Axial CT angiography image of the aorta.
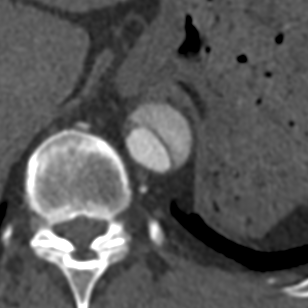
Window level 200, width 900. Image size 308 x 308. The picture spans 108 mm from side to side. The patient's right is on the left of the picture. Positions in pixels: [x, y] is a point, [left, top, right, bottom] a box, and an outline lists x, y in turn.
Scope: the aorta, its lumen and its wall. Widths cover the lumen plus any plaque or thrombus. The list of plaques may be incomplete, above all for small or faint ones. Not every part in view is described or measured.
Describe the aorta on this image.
Aorta [127, 105, 189, 171]: dissected, with a true and a false lumen, measuring 24 by 22 mm. True lumen: outline [133, 128, 151, 133, 153, 140, 165, 148, 170, 159, 168, 169, 154, 171, 129, 153, 127, 136], on the right posterior side, about 410 HU. False lumen: outline [145, 105, 168, 105, 186, 121, 189, 146, 182, 161, 173, 159, 169, 145, 155, 129, 138, 127, 133, 115], on the left anterior side, about 270 HU.